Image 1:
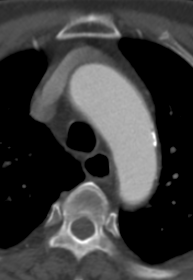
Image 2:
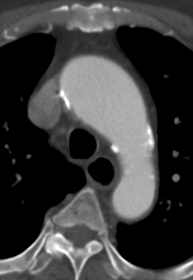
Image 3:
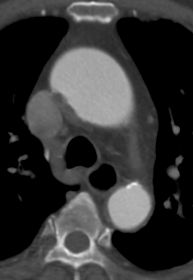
CT angiography of the aorta, axial stack going downward.
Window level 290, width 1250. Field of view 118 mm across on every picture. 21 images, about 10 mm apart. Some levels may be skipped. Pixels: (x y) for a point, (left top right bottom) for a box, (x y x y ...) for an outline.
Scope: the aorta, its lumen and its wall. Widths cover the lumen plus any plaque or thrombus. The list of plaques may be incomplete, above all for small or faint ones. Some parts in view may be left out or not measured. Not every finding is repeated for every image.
Image 3. Ascending aorta (51 47 132 129): aneurysmal, short axis about 45 mm (oblique cut). Non-calcified plaque or thrombus: (66 109), on the right posterior side. Descending thoracic aorta (108 181 151 228): not aneurysmal, dissected or narrowed, short axis about 25 mm (oblique cut). Calcified plaque: (134 184), along the anterior wall.
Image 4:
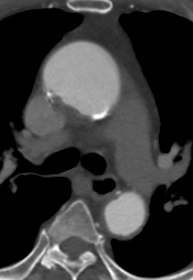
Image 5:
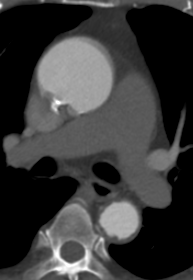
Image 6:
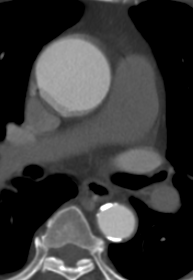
Image 6. Ascending aorta (35 36 110 118): aneurysm, about 48 mm across. Descending thoracic aorta (97 203 134 240): no aneurysm, dissection or stenosis, diameter about 24 mm. Contrast-filled lumen: (117 222). Calcified plaque: (104 207), along the right anterior wall; (114 239), along the posterior wall.
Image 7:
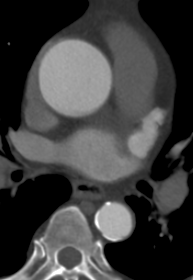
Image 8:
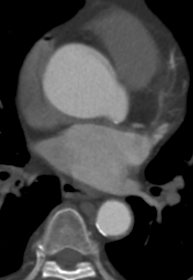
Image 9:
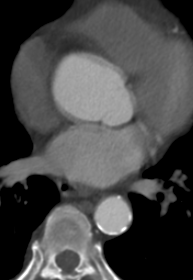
Image 9. Proximal ascending aorta (53 53 135 121): aneurysmal dilatation, 51 x 41 mm. Descending thoracic aorta (94 194 131 234): not aneurysmal, dissected or narrowed, 24 x 23 mm. Contrast-filled lumen: (112 212). Calcified plaque: (123 229), along the posterior wall.
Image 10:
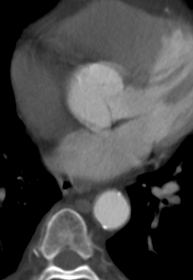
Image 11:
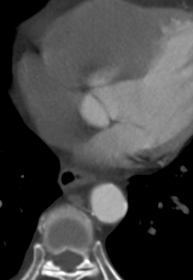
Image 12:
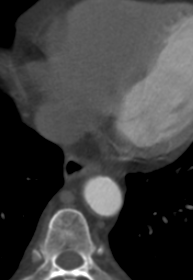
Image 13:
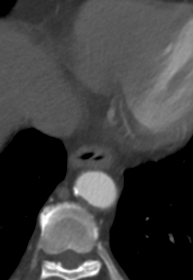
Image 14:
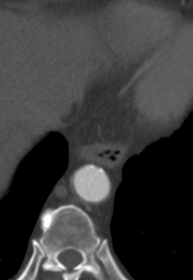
Image 14. Aorta (70 164 109 204): not aneurysmal, dissected or narrowed, about 24 mm across. Calcified plaque: (100 170), on the left anterior side.
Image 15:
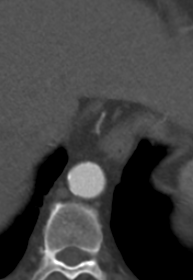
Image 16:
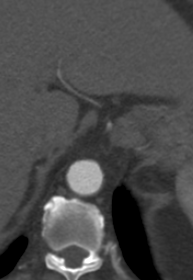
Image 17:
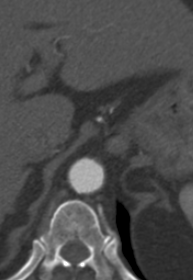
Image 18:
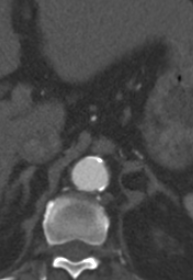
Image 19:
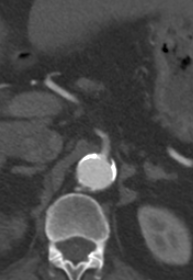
Image 19. Aorta (77 153 115 191): not aneurysmal, dissected or narrowed, diameter about 24 mm. Contrast-filled lumen: (95 173). Calcified plaque: (87 157), along the right anterior wall; (113 168), along the left wall.
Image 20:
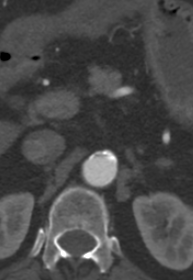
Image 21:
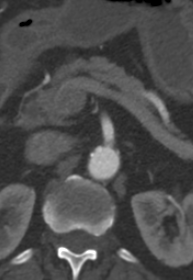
Image 20. Abdominal aorta (82 152 117 186): not aneurysmal, dissected or narrowed, measuring 23 by 20 mm. Contrast-filled lumen: (99 172). Calcified plaque: (112 157), along the left anterior wall.
Summary:
Aneurysm of the ascending aorta and aortic arch, seen from images 1 to 9, widest on image 4 (short axis about 48 mm). Calcified and non-calcified wall material.